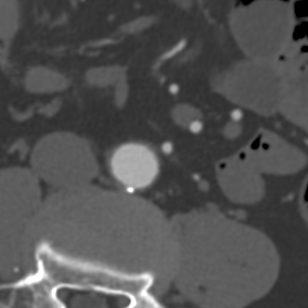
Axial CT angiogram image of the abdomen.
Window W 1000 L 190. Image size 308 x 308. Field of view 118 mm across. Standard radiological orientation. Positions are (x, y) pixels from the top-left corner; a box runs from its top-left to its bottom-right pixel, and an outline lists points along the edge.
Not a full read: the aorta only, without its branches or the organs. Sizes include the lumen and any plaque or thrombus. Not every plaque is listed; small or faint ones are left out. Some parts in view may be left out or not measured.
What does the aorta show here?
Abdominal aorta (110, 142)-(161, 192): single lumen, without aneurysm or stenosis, about 20 mm across. Patent lumen: about 360 HU. Calcified plaque: (130, 189), along the posterior wall.